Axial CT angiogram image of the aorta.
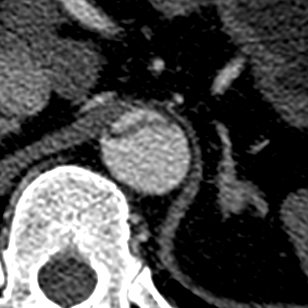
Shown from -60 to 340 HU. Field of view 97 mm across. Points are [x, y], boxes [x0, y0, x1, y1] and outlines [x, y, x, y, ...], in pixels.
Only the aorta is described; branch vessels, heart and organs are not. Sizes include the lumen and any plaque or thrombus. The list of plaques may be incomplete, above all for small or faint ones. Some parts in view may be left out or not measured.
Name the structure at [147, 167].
False lumen of the aorta.
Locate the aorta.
Outline [129, 110, 156, 112, 174, 124, 186, 140, 186, 172, 164, 192, 139, 190, 117, 179, 104, 162, 102, 140].
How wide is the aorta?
28 x 25 mm.
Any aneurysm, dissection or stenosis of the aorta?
Dissected, with a true and a false lumen.
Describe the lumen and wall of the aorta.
True lumen: outline [131, 110, 155, 112, 156, 117, 147, 121, 145, 115, 124, 130, 113, 130, 112, 125], along the right anterior wall. False lumen: outline [164, 127, 179, 129, 188, 148, 186, 172, 173, 187, 164, 192, 149, 192, 112, 174, 104, 162, 103, 139, 120, 139], near 200 HU.